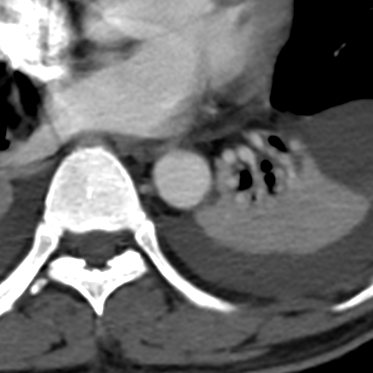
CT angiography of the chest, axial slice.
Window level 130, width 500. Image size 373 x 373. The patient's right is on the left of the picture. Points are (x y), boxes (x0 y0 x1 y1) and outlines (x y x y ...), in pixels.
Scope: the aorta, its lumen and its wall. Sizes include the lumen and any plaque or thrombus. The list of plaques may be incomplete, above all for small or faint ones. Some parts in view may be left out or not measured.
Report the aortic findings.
Descending thoracic aorta (155 153 209 207): not aneurysmal, dissected or narrowed. Patent lumen: near 220 HU.